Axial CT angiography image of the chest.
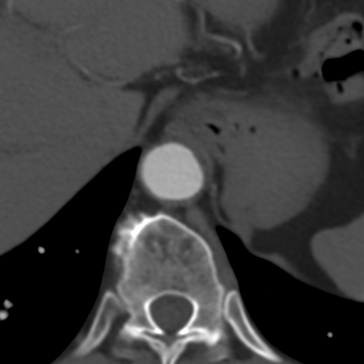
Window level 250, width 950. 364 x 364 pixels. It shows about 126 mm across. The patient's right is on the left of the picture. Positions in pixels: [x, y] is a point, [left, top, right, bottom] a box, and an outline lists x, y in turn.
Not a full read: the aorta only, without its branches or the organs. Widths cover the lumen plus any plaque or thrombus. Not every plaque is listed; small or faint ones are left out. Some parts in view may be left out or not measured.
FINDINGS
Descending thoracic aorta outline [163, 139, 188, 145, 202, 165, 204, 183, 200, 191, 186, 201, 167, 203, 151, 195, 137, 177, 141, 157]: not aneurysmal, dissected or narrowed, about 22 mm across. Lumen: about 400 HU.
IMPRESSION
No aneurysm, dissection or stenosis here.